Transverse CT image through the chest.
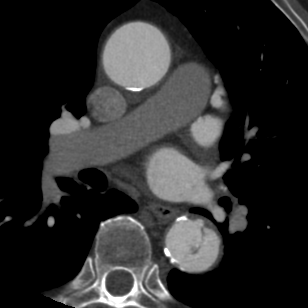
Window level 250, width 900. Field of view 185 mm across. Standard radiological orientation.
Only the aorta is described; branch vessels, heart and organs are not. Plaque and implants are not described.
Aortic parts shown: ascending aorta and descending aorta.
Arterial phase. Attenuation in the aorta is near 370 HU.